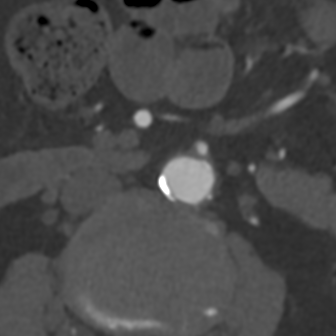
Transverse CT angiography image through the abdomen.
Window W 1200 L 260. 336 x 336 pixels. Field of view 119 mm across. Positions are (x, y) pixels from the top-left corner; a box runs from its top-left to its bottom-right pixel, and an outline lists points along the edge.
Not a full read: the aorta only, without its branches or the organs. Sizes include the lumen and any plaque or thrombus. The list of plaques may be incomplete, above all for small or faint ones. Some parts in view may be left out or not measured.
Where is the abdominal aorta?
(162, 156)-(217, 202).
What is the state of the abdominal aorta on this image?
No aneurysm, dissection or stenosis.
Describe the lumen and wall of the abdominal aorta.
Lumen: (189, 179), near 460 HU. Calcified plaque: (162, 184), along the right posterior wall.
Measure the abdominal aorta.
Measuring 21 by 17 mm.